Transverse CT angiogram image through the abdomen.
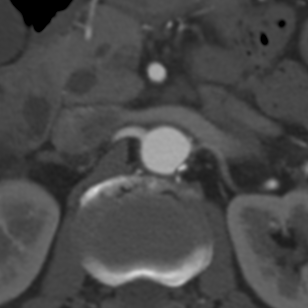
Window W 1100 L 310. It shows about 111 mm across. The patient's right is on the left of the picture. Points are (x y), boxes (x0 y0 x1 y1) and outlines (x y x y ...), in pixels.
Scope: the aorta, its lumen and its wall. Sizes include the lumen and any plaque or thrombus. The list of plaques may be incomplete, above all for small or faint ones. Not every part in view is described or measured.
Findings:
Abdominal aorta (140 126 195 176): single lumen, without aneurysm or stenosis, about 20 mm across.
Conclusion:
No aneurysm, dissection or stenosis here.